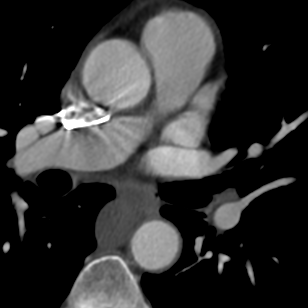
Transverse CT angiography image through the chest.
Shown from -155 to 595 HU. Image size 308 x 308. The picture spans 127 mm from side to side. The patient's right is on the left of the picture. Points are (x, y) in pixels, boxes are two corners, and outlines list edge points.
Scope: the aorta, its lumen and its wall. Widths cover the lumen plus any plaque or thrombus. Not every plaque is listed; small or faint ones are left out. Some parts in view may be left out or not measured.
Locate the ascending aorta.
(81, 40)-(150, 110).
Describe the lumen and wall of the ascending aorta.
Lumen: near 300 HU.
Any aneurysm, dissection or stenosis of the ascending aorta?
Not aneurysmal, dissected or narrowed.
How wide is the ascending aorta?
30 x 29 mm.
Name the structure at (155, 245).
Lumen of the descending thoracic aorta.
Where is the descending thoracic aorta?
(130, 220)-(179, 269).
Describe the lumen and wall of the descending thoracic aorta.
Lumen: near 320 HU.
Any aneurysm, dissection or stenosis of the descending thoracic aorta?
Not aneurysmal, dissected or narrowed.
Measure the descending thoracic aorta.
Diameter about 21 mm.